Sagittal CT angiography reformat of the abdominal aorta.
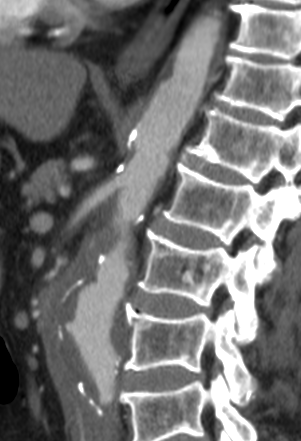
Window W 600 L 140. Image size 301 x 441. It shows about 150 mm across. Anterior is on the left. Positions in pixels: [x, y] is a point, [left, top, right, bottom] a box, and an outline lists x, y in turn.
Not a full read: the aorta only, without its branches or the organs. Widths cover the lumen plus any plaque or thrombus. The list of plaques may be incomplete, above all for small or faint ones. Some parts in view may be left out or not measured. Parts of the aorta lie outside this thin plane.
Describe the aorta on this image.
Aorta from the descending thoracic part to the abdominal part [98, 18, 219, 262]: not aneurysmal, dissected or narrowed, up to about 20 mm wide on this picture. Non-calcified wall material: [114, 244]; [117, 233]; [167, 76]. Wall calcification: [101, 259]; [120, 168]; [133, 135]; [141, 217].
Abdominal aorta [56, 258, 133, 405]: aneurysmal, up to about 34 mm wide on this picture. Patent lumen: outline [104, 261, 125, 263, 127, 276, 108, 330, 108, 340, 116, 358, 114, 367, 110, 368, 114, 373, 112, 397, 101, 403, 93, 374, 66, 326, 75, 319, 80, 293, 98, 281, 99, 264], about 230 HU. Non-calcified wall material: outline [87, 276, 96, 276, 97, 281, 91, 282, 79, 293, 74, 319, 64, 327, 59, 320, 63, 314, 60, 311, 69, 302, 67, 300, 69, 294]; outline [64, 329, 71, 332, 82, 359, 92, 374, 99, 391, 98, 404, 95, 404, 88, 396, 84, 388, 84, 380, 71, 380, 68, 377, 69, 363, 64, 361, 59, 350, 59, 341, 64, 336]; outline [117, 302, 123, 306, 126, 327, 129, 331, 123, 357, 115, 353, 109, 340, 109, 330]. Wall calcification: [80, 387]; [91, 402]; [101, 261].